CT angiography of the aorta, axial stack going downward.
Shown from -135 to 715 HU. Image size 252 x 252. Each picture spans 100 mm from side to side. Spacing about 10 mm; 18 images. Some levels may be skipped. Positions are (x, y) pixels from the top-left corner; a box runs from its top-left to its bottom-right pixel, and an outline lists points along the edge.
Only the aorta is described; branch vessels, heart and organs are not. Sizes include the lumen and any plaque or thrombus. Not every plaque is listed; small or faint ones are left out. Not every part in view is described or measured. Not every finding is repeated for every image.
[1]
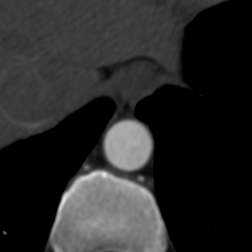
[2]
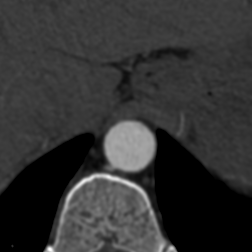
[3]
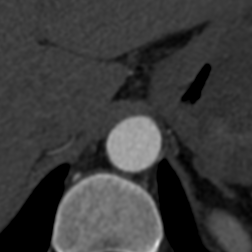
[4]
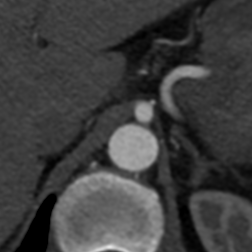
Image 4. Aorta (108, 123)-(158, 172): single lumen, without aneurysm or stenosis, about 20 mm across.
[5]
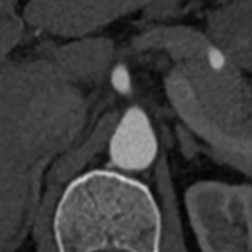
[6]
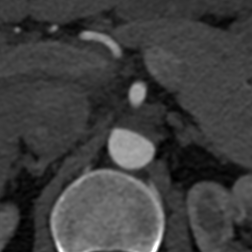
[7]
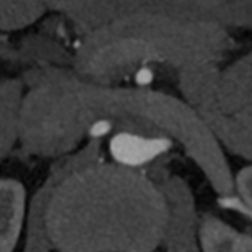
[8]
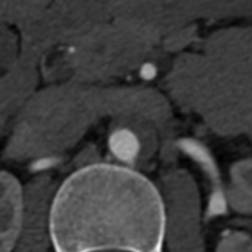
Image 6. Aorta (107, 116)-(158, 169): dissected segment, about 21 mm across. True lumen: (129, 149), on the right posterior side. Non-calcified plaque or thrombus: (140, 126), along the left anterior wall.
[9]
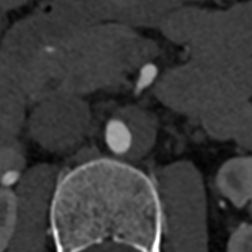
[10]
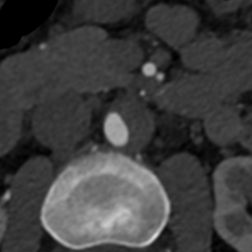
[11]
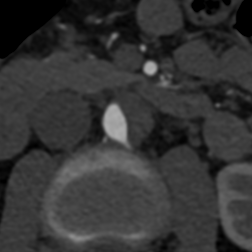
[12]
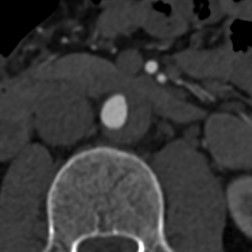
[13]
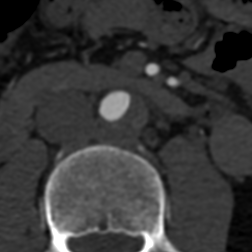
Image 10. Abdominal aorta (103, 101)-(155, 152): dissected segment, 21 x 20 mm. True lumen: (116, 131), on the right side. Non-calcified plaque or thrombus: (139, 122), on the left side.
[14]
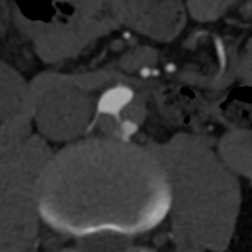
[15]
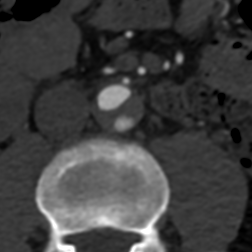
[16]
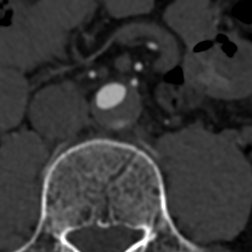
Image 15. Abdominal aorta (95, 84)-(143, 132): dissection, 20 x 19 mm. True lumen: (112, 96), on the right anterior side. Non-calcified plaque or thrombus: (124, 117), on the left posterior side.
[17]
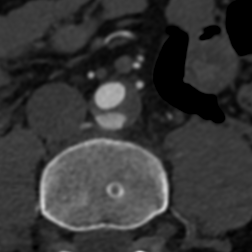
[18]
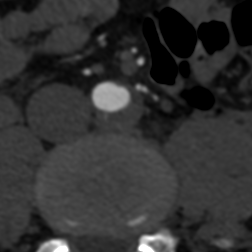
Image 18. Abdominal aorta (93, 82)-(143, 130): dissection, measuring 21 by 19 mm. True lumen: (109, 97), along the right anterior wall. Non-calcified plaque or thrombus: (125, 117), on the left posterior side.
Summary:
Dissection of the aorta, seen from images 6 to 18, widest on image 6 (short axis about 20 mm).